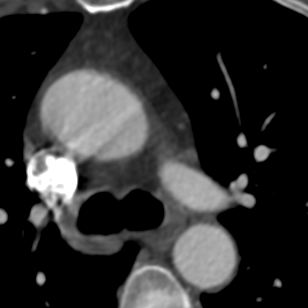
CT angiography of the chest, axial slice.
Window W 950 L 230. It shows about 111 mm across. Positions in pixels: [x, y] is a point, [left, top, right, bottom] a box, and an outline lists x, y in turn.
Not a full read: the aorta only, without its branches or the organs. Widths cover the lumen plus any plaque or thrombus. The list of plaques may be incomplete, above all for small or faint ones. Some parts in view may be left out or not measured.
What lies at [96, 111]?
Contrast-filled lumen of the ascending aorta.
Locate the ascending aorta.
[42, 71, 145, 159].
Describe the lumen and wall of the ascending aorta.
Contrast-filled lumen: near 370 HU.
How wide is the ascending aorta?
Short axis about 30 mm (oblique cut).
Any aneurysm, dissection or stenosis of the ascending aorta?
Not aneurysmal, dissected or narrowed.
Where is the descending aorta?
[174, 225, 234, 287].
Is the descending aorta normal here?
Unremarkable.
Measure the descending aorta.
Measuring 23 by 22 mm.
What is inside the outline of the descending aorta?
Contrast-filled lumen: about 380 HU.